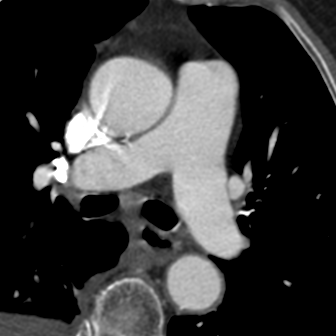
Axial CT angiogram image of the chest.
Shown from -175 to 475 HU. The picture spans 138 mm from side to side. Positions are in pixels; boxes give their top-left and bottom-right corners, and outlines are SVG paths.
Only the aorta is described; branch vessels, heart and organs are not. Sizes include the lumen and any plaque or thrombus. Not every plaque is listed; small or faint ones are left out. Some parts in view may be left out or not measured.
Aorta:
Ascending aorta outline M116 57H132L156 67L168 77L175 91V97L166 105L158 120L142 128L134 138H127L122 133L113 131L89 102L94 75L106 62Z: single lumen, without aneurysm or stenosis, diameter about 33 mm.
Descending aorta outline M182 257L202 258L219 272L222 293L219 301L205 313H183L167 297L169 268Z: single lumen, without aneurysm or stenosis, measuring 24 by 23 mm.
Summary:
No aneurysm, dissection or stenosis here.